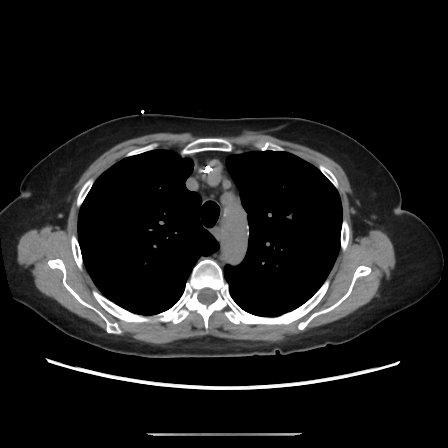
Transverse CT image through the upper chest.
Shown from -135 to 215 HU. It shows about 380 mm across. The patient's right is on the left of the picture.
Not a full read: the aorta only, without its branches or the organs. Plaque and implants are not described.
In view: aortic arch.
Impression:
This is an unenhanced scan. Attenuation in the aorta is near 40 HU. No aortic aneurysm.